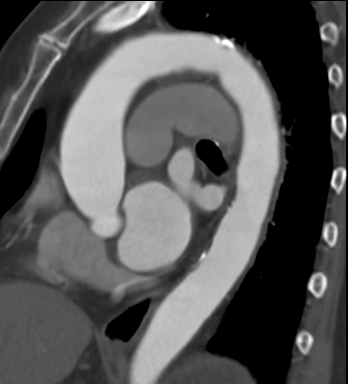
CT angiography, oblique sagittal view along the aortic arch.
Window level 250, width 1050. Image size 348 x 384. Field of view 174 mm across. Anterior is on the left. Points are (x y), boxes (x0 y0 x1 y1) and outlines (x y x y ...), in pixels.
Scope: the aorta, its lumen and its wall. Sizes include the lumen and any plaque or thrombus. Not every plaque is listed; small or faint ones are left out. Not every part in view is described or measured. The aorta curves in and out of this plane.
FINDINGS
Aorta from the ascending part to the descending thoracic part outline (160 32 220 35 250 61 271 97 280 176 253 251 230 289 153 383 130 383 133 357 156 310 212 244 237 183 244 131 240 109 215 72 184 68 153 76 124 111 122 194 68 193 59 162 71 108 116 48): no aneurysm, dissection or stenosis, up to about 32 mm wide on this picture. Non-calcified wall material: (233 193). Calcified plaque: (226 42).
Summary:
No aneurysm, dissection or stenosis here. Atherosclerosis, with calcified plaque and non-calcified plaque or thrombus.